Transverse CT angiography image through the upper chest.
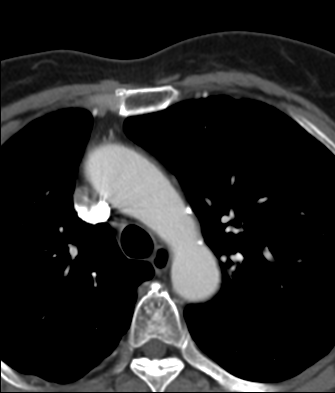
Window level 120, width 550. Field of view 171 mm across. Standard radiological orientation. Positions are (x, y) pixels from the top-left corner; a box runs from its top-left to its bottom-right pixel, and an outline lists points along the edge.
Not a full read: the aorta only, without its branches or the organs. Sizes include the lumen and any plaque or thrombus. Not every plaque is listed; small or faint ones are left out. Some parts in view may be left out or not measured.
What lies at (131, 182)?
Contrast-filled lumen of the aortic arch.
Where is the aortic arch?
Outline (104, 145) (130, 149) (146, 159) (190, 208) (195, 230) (218, 271) (218, 282) (210, 294) (199, 299) (181, 295) (173, 285) (174, 253) (169, 244) (136, 216) (102, 201) (90, 181) (86, 162) (93, 151).
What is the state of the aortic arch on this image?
No aneurysm, dissection or stenosis.
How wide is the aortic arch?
Cut lengthwise, about 29 mm wide.
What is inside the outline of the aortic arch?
Contrast-filled lumen: near 250 HU. Wall calcification: (188, 210); (200, 242).